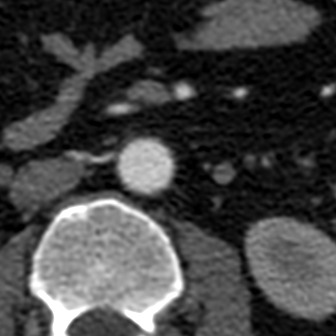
Transverse CT angiography image through the abdomen.
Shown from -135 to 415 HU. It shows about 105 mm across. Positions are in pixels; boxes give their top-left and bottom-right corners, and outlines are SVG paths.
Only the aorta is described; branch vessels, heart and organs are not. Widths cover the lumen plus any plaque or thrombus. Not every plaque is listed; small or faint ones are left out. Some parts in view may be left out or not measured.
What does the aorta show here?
Abdominal aorta: x1=119 y1=139 x2=171 y2=191
- finding: no aneurysm, dissection or stenosis
- size: measuring 17 by 16 mm